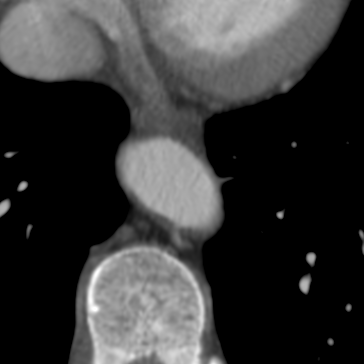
Transverse CT angiography image through the chest.
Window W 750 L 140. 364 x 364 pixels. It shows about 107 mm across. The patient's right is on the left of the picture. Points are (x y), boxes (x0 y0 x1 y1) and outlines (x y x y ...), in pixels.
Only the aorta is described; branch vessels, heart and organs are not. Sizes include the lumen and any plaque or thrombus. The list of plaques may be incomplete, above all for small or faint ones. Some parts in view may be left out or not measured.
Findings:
Descending thoracic aorta (128 140 212 224): single lumen, without aneurysm or stenosis, about 19 mm wide, cut at a slant.
Impression:
No aneurysm, dissection or stenosis here.